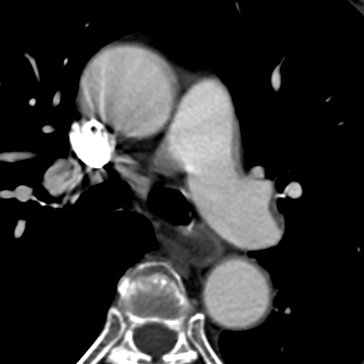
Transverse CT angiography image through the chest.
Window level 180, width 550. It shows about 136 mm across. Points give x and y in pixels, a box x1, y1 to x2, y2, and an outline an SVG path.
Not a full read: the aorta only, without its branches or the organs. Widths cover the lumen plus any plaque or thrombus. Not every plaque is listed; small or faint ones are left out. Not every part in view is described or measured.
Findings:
Ascending aorta x1=82 y1=48 x2=178 y2=135: single lumen, without aneurysm or stenosis, about 34 mm across. Lumen: about 270 HU.
Descending thoracic aorta x1=206 y1=259 x2=268 y2=325: no aneurysm, dissection or stenosis, diameter about 24 mm.
Impression:
No aneurysm, dissection or stenosis here.